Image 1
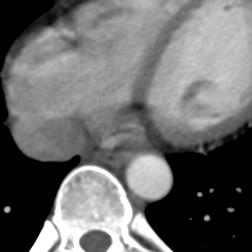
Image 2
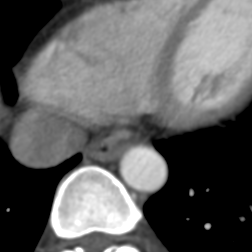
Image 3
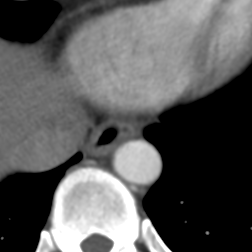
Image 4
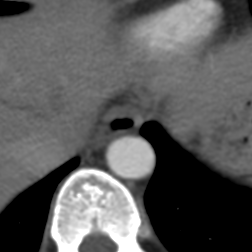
CT angiogram of the aorta, axial stack going downward.
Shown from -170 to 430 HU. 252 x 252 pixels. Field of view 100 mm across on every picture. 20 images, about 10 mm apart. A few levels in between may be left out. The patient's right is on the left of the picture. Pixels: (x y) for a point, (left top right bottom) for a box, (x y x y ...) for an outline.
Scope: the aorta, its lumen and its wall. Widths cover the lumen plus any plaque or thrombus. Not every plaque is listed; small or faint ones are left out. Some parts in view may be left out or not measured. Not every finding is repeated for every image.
Image 3. Aorta (115 140 160 183): unremarkable, measuring 19 by 17 mm.
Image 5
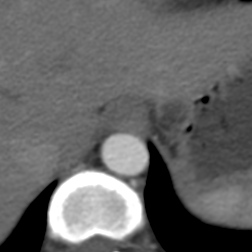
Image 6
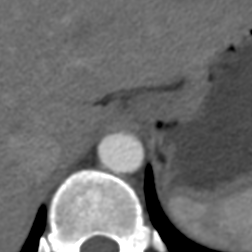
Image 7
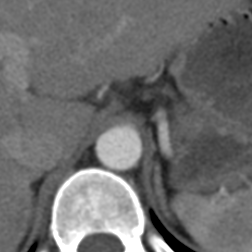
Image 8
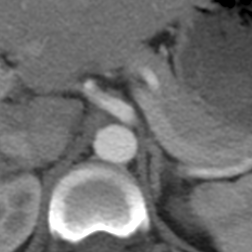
Image 8. Aorta (95 125 136 161): unremarkable, 17 x 15 mm.
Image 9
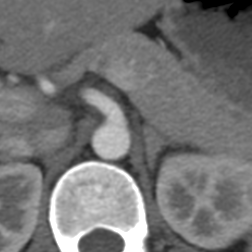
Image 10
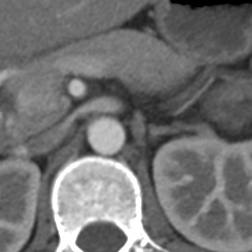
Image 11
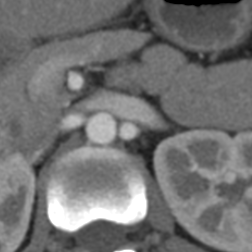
Image 10. Abdominal aorta (88 118 122 153): unremarkable, diameter about 14 mm.
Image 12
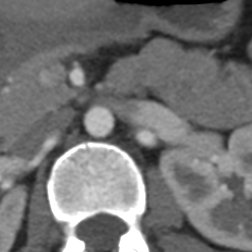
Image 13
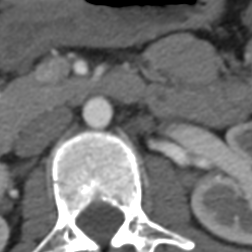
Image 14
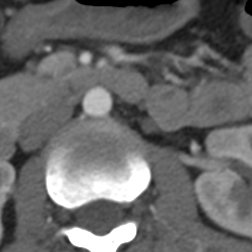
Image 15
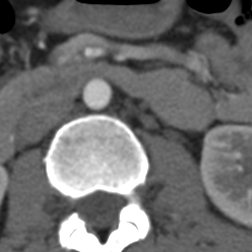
Image 14. Abdominal aorta (85 88 111 116): normal, 12 x 11 mm.
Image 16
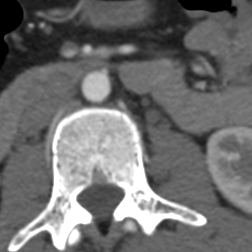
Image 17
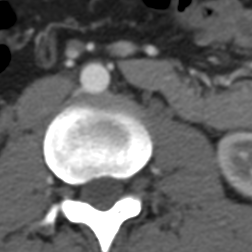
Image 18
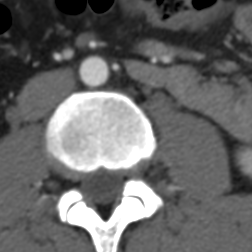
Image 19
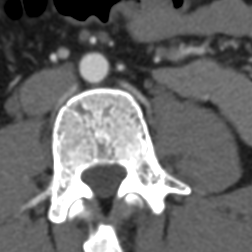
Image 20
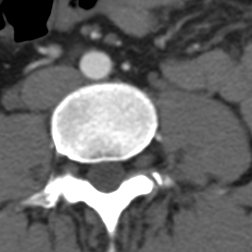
Image 16. Abdominal aorta (83 71 109 101): normal, measuring 12 by 11 mm.
Impression:
Normal aorta on these images.